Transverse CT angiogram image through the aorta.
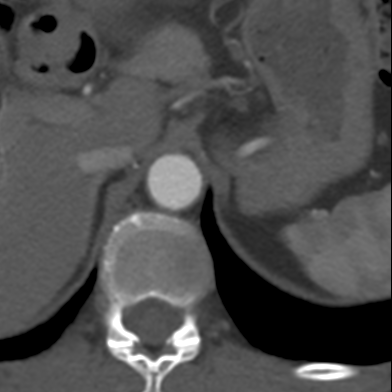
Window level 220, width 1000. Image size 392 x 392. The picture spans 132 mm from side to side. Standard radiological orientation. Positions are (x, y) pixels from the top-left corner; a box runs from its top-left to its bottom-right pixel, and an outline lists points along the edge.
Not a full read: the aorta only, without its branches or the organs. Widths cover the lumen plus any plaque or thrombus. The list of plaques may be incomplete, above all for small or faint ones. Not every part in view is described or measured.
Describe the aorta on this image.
Aorta (148, 155)-(201, 208): single lumen, without aneurysm or stenosis, 18 x 18 mm.